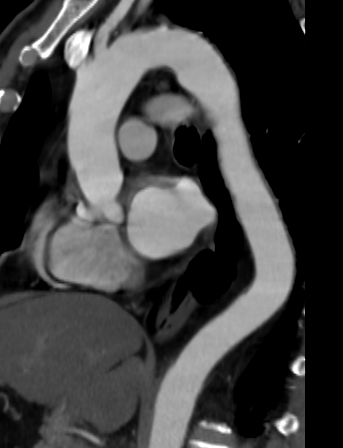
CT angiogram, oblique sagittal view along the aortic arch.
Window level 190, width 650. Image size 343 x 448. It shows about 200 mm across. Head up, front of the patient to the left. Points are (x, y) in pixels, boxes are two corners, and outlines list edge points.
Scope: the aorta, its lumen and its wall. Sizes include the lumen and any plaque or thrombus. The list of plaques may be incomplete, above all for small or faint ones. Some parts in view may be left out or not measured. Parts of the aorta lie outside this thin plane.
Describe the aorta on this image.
Aorta from the ascending part to the diaphragm (68, 25)-(295, 447): single lumen, without aneurysm or stenosis, up to about 31 mm wide on this picture.